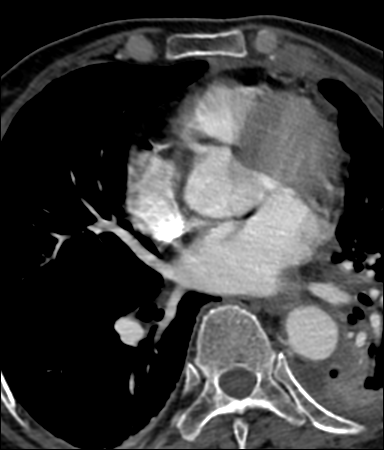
Transverse CT angiography image through the chest.
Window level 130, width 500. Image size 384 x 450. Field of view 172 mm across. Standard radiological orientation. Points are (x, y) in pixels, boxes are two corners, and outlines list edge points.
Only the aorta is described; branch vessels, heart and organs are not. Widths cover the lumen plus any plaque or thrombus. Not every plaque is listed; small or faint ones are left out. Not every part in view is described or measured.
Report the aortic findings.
[{"segment": "descending thoracic aorta", "location": "outline (299, 306) (318, 306) (328, 311) (338, 326) (338, 341) (335, 348) (323, 359) (300, 359) (294, 356) (285, 344) (284, 325) (288, 314)", "finding": "single lumen, without aneurysm or stenosis", "size": "about 25 mm across"}]